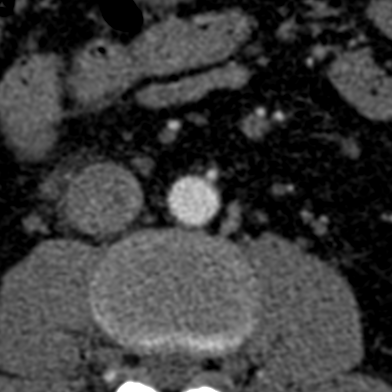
Transverse CT angiography image through the abdomen.
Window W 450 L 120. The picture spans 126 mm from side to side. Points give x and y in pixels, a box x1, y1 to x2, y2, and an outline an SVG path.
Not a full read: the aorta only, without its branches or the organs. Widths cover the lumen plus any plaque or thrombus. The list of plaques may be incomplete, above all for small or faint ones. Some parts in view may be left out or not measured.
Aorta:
Abdominal aorta x1=170 y1=179 x2=215 y2=224: normal, 15 x 14 mm. Patent lumen: near 210 HU.
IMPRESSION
Normal aorta here.